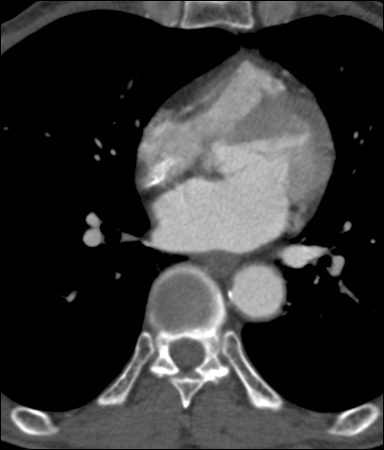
Axial CT angiogram image of the chest.
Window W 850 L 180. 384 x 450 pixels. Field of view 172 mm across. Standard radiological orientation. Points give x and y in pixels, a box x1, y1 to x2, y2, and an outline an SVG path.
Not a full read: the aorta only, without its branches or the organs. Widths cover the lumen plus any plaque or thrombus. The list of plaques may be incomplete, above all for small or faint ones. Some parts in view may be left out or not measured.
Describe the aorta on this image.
Descending thoracic aorta x1=228 y1=266 x2=284 y2=320: not aneurysmal, dissected or narrowed, about 25 mm across. Calcified plaque: (x=231, y=294), along the right wall.